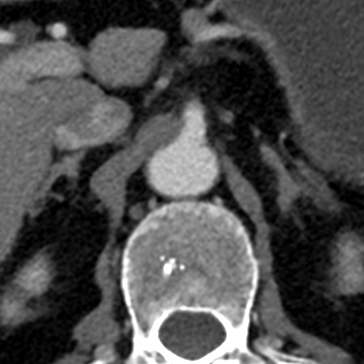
Transverse CT angiography image through the aorta.
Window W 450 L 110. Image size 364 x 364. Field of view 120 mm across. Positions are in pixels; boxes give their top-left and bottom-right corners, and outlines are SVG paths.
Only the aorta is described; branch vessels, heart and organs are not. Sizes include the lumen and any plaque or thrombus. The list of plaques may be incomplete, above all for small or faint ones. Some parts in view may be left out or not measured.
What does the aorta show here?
Aorta x1=151 y1=140 x2=216 y2=194: single lumen, without aneurysm or stenosis, 22 x 18 mm.